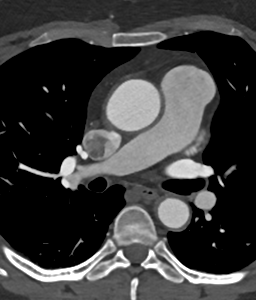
Axial CT angiography image of the chest.
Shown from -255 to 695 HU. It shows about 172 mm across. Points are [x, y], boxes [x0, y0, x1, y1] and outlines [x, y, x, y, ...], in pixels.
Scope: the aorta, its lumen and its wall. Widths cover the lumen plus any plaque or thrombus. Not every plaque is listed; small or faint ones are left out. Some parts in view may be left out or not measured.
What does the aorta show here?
Ascending aorta [107, 80, 159, 130]: borderline in width, below aneurysm size; no dissection or stenosis, 36 x 33 mm. Patent lumen: about 440 HU.
Descending thoracic aorta [158, 199, 188, 227]: unremarkable, diameter about 20 mm.